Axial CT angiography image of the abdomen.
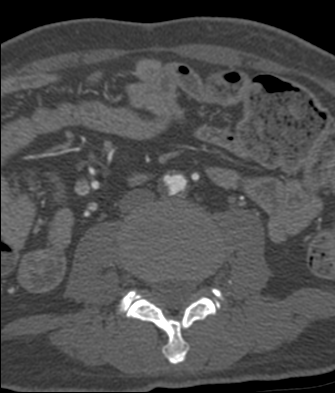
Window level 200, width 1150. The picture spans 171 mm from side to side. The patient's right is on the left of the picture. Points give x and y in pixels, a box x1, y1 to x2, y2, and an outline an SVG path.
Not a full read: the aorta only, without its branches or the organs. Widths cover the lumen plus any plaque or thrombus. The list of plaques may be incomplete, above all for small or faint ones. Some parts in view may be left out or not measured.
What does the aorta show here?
Abdominal aorta: x1=161 y1=172 x2=188 y2=198
- finding: thickened wall, lumen only mildly narrowed
- size: diameter about 14 mm
- contrast-filled lumen: (x=176, y=184), 45% of the cross-section
- non-calcified wall material: outline M162 180L169 186L170 195L182 190L185 185L188 186V190L180 198H169L161 190Z, on the posterior side